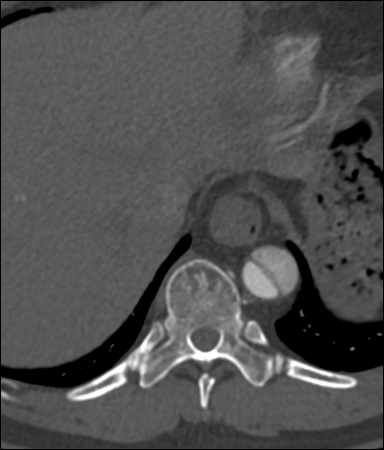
CT angiogram of the chest, axial slice.
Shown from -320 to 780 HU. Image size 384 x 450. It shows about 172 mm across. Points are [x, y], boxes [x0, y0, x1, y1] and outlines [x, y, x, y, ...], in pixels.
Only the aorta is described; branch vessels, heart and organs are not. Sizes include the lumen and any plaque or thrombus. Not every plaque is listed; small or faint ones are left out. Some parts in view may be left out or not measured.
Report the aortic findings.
[{"segment": "descending thoracic aorta", "location": "outline [265, 248, 284, 251, 296, 266, 296, 281, 287, 293, 275, 297, 257, 296, 243, 281, 243, 267, 255, 251]", "finding": "dissection, with two lumens", "size": "diameter about 23 mm", "true lumen": "[257, 283], on the right posterior side, near 430 HU", "false lumen": "outline [265, 248, 284, 251, 296, 266, 296, 281, 287, 293, 278, 290, 276, 281, 270, 281, 261, 269, 260, 263, 254, 260, 253, 253], along the left anterior wall, near 290 HU"}]